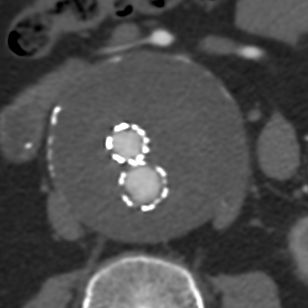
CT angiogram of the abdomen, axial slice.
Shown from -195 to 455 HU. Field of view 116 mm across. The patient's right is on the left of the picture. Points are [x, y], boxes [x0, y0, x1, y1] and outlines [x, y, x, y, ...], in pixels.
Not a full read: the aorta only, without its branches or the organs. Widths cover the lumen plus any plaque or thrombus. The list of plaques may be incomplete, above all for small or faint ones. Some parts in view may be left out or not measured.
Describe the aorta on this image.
Abdominal aorta: [49, 53, 243, 240]
- finding: aneurysm
- size: diameter about 72 mm
- lumen: outline [129, 133, 139, 137, 137, 144, 142, 149, 132, 158, 123, 157, 115, 149, 117, 138]; outline [150, 165, 160, 183, 160, 190, 157, 196, 147, 197, 136, 207, 133, 201, 138, 199, 128, 185, 130, 175], on the posterior side
- non-calcified wall material: [189, 126], around most of the circumference, near 20 HU
- calcified plaque: [57, 109], along the right wall